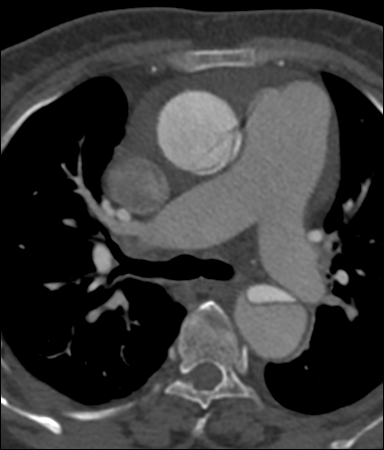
Transverse CT angiography image through the chest.
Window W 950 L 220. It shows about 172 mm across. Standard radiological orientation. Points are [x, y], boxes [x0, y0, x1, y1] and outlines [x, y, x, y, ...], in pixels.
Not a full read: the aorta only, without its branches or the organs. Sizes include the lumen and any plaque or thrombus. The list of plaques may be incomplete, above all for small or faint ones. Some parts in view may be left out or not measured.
Aorta:
Ascending aorta [156, 90, 242, 174]: dissected, with a true and a false lumen, about 38 mm across. True lumen: outline [238, 133, 242, 134, 242, 140, 237, 155, 215, 173, 198, 174, 198, 171], on the left posterior side, about 270 HU. False lumen: [194, 127], about 320 HU.
Descending aorta [236, 284, 305, 357]: dissection, with two lumens, 35 x 30 mm. True lumen: [268, 293], on the anterior side, near 400 HU. False lumen: [274, 330], near 220 HU.
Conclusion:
Dissection of the ascending aorta and descending aorta. Stanford type A dissection, since it involves the ascending aorta.